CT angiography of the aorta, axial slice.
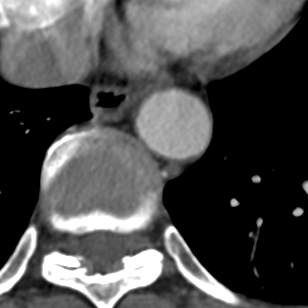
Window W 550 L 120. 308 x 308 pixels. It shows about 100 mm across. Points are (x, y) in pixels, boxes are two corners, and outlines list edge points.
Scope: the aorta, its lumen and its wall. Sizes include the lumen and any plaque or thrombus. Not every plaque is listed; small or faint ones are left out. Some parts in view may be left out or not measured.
FINDINGS
Aorta outline (164, 91) (181, 91) (204, 106) (210, 133) (206, 145) (197, 154) (170, 158) (152, 150) (139, 135) (137, 118) (143, 103) (153, 93): no aneurysm, dissection or stenosis, 24 x 22 mm. Lumen: about 200 HU.
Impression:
No aneurysm, dissection or stenosis here.